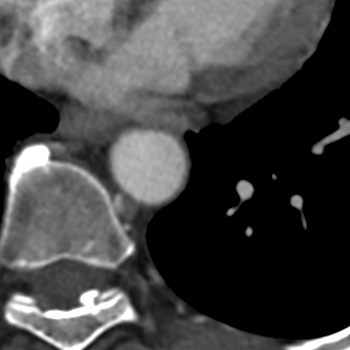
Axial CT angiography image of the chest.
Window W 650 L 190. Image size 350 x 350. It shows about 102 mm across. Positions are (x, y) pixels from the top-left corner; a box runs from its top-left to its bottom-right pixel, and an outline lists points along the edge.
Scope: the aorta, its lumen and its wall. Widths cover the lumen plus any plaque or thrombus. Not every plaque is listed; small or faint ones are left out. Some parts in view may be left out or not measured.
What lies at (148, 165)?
Contrast-filled lumen of the descending aorta.
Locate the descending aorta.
(112, 132)-(185, 202).
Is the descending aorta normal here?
Unremarkable.
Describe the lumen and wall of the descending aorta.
Contrast-filled lumen: near 310 HU.
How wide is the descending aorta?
Diameter about 21 mm.